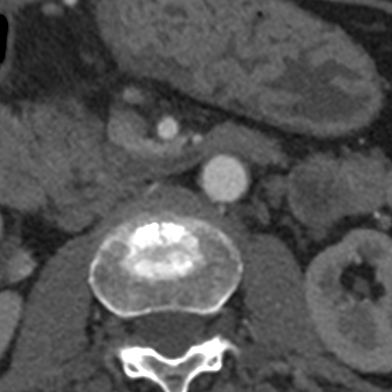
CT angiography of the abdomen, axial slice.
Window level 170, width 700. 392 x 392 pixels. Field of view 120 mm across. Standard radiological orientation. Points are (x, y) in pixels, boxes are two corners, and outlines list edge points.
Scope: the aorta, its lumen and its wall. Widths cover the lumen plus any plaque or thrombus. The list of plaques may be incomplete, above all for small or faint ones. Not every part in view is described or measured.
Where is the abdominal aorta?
(204, 157)-(244, 200).
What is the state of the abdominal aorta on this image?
Single lumen, without aneurysm or stenosis.
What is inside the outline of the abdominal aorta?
Patent lumen: near 280 HU.
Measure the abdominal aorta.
About 13 mm across.